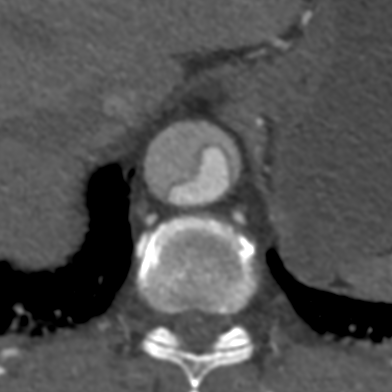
Axial CT angiogram image of the aorta.
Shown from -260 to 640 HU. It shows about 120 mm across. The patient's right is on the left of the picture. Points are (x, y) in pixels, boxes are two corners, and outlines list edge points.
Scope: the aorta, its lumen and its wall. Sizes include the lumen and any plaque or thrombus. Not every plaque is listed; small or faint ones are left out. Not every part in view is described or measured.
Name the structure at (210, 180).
True lumen of the aorta.
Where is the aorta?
(148, 125)-(237, 205).
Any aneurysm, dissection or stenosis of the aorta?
Dissection, with two lumens.
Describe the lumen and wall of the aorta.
True lumen: (210, 180), along the left posterior wall. False lumen: (160, 170), on the right side, near 210 HU.
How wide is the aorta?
27 x 25 mm.